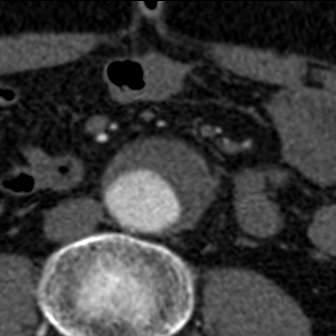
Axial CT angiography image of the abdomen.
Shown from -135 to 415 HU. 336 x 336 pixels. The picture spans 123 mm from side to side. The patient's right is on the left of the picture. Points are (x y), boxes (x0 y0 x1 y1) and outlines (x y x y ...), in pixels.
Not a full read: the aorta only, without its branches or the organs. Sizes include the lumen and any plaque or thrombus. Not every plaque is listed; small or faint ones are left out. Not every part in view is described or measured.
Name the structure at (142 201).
Patent lumen of the abdominal aorta.
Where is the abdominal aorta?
(102 140 210 232).
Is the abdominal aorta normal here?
Aneurysm.
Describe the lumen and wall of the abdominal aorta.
Patent lumen: outline (138 172 157 177 177 201 177 215 173 220 151 232 122 223 108 212 104 202 104 195 117 180), on the right posterior side. Non-calcified plaque or thrombus: (179 168), on the left anterior side, near 30 HU.
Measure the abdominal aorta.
40 x 34 mm.